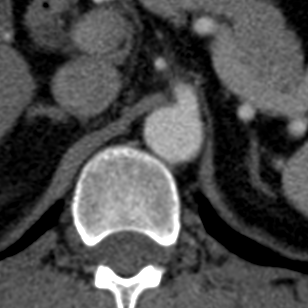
Axial CT angiography image of the aorta.
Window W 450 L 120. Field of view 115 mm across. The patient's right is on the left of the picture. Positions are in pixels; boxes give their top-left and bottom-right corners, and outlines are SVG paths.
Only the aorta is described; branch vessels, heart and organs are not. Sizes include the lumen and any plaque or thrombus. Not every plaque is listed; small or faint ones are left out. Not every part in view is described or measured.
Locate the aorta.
x1=144 y1=104 x2=201 y2=160.
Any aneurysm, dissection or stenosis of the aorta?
Not aneurysmal, dissected or narrowed.
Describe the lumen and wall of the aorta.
Patent lumen: near 190 HU.
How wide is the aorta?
22 x 21 mm.